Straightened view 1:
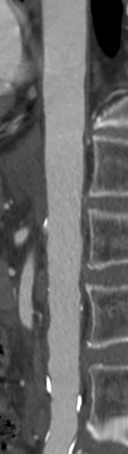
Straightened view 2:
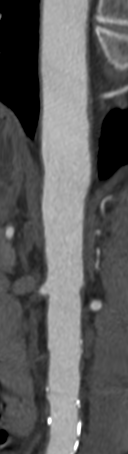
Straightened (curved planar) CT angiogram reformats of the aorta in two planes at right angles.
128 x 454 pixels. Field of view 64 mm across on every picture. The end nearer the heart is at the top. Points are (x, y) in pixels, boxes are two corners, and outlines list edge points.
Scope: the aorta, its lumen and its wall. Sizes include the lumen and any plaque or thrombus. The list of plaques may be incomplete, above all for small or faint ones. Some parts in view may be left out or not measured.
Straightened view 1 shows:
Aorta from the descending thoracic part to the abdominal part outline (43, 0) (88, 1) (83, 63) (90, 102) (81, 133) (78, 218) (80, 406) (72, 453) (58, 453) (47, 432) (53, 420) (45, 389) (51, 375) (50, 210) (47, 128) (36, 126) (43, 111) (37, 98) (45, 94): no aneurysm, dissection or stenosis, greatest width here about 22 mm. Non-calcified wall material: (41, 100); (42, 122); (86, 104). Wall calcification: (48, 385); (71, 448); (79, 400).
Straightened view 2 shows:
Aorta from the descending thoracic part to the abdominal part outline (40, 0) (89, 0) (83, 27) (85, 89) (91, 95) (89, 174) (81, 203) (77, 292) (81, 424) (74, 453) (48, 448) (51, 297) (42, 208) (44, 112) (37, 102) (44, 75): single lumen, without aneurysm or stenosis, up to about 23 mm wide on this picture. Non-calcified wall material: (41, 4); (41, 104). Wall calcification: (76, 444); (77, 402); (79, 426).
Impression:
No aneurysm, dissection or stenosis here. Atherosclerosis, with calcified and non-calcified wall material.